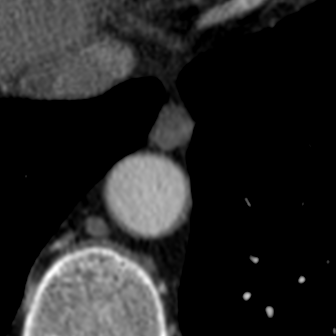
Axial CT angiogram image of the chest.
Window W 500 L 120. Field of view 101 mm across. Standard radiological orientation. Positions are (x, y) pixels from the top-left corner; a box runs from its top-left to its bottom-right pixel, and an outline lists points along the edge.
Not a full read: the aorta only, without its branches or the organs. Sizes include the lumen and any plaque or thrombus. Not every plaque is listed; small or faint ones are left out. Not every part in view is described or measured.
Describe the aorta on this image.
Descending aorta: (107, 155)-(186, 236)
- finding: not aneurysmal, dissected or narrowed
- size: 25 x 23 mm